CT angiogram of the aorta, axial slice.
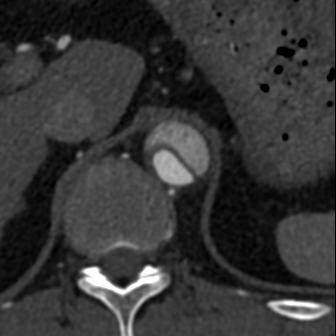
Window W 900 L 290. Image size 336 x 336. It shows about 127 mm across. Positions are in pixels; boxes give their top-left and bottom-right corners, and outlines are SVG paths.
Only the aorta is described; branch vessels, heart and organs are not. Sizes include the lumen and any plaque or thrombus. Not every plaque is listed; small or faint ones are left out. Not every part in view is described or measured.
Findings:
Aorta x1=149 y1=124 x2=206 y2=185: dissection, with two lumens, measuring 25 by 21 mm. True lumen: outline M161 149L172 152L190 172L193 178L190 183L170 185L157 175L154 154Z, along the right posterior wall. False lumen: outline M159 124L188 126L202 138L206 147V168L200 174L162 139L149 145V138Z, on the left anterior side, near 270 HU.
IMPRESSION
Dissection of the aorta.